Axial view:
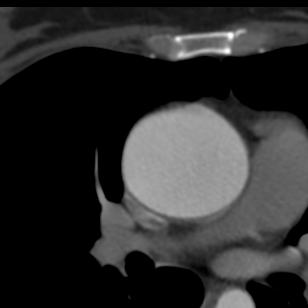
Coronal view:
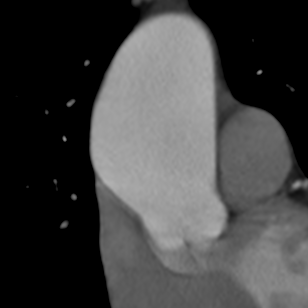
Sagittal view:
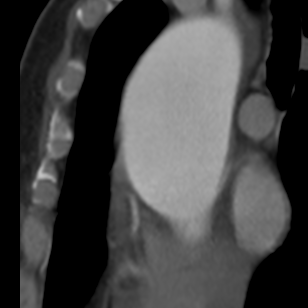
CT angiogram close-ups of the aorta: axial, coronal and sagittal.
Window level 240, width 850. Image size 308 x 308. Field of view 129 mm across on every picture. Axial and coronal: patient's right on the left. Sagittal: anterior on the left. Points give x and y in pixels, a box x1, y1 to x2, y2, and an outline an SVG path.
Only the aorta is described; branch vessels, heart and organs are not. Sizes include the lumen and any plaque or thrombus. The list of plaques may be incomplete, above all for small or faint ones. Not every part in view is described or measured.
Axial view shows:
Proximal ascending aorta: x1=124 y1=105 x2=246 y2=216
- finding: aneurysm
- size: short axis about 46 mm (oblique cut)
- contrast-filled lumen: near 330 HU
Descending aorta: x1=217 y1=291 x2=252 y2=307
- finding: single lumen, without aneurysm or stenosis
- size: partly outside the picture
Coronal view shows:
Ascending aorta: x1=92 y1=17 x2=214 y2=180
- finding: aneurysmal dilatation
- size: up to about 50 mm wide on this picture
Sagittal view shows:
Ascending aorta: x1=122 y1=18 x2=240 y2=181
- finding: aneurysmal dilatation
- size: greatest width here about 45 mm
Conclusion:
Aneurysm of the ascending aorta.